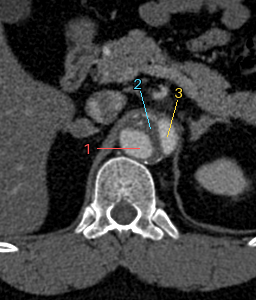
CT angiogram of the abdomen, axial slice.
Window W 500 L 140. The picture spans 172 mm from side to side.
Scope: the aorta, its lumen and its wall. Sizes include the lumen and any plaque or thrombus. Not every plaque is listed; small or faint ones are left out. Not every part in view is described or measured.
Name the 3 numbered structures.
1. False lumen of the abdominal aorta.
2. Non-calcified plaque or thrombus in the abdominal aorta.
3. True lumen of the abdominal aorta.
Aneurysm with dissection of the abdominal aorta.